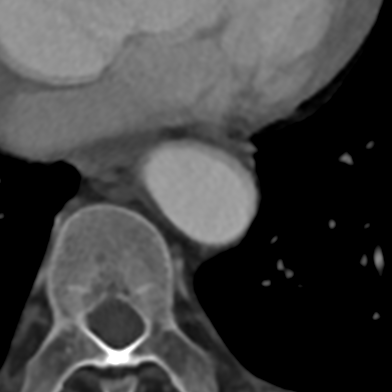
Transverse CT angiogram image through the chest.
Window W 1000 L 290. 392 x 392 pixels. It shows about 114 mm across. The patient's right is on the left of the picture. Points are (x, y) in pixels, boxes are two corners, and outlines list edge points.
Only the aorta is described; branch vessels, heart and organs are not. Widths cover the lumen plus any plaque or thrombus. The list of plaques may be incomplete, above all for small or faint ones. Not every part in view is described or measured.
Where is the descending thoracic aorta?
(144, 145)-(253, 243).
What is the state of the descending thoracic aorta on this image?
No aneurysm, dissection or stenosis.
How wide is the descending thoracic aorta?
Short axis about 25 mm (oblique cut).
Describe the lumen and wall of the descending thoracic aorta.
Contrast-filled lumen: near 400 HU.